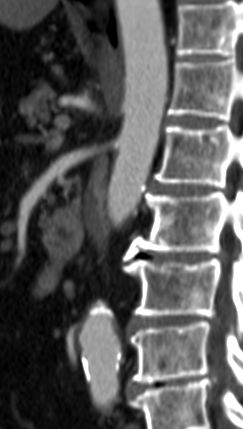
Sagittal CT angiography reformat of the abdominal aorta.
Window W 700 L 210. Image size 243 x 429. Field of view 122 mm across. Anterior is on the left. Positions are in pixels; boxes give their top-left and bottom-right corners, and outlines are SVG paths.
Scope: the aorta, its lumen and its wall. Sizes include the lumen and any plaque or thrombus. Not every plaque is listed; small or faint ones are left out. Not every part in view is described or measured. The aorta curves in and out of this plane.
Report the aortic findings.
Aorta from the descending thoracic part to the abdominal part: outline M116 0H158L168 72L166 98L159 123L158 140L144 183L146 186L136 205L137 211L122 225H115L112 222L107 208L108 187L119 153L112 146V142L119 136L124 121L122 111L125 91L123 58Z
- finding: no aneurysm, dissection or stenosis
- size: up to about 22 mm wide on this picture
- wall calcification: (x=143, y=188)
Abdominal aorta: outline M94 302H103L114 311L112 321L117 326L122 348L120 391L110 404H99L88 391L76 344L80 322L86 319L82 315Z
- finding: no aneurysm, dissection or stenosis
- size: greatest width here about 21 mm
- contrast-filled lumen: (x=99, y=342)
- wall calcification: (x=85, y=364); (x=102, y=309); (x=118, y=356)